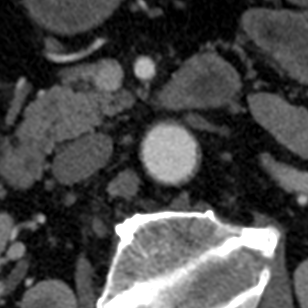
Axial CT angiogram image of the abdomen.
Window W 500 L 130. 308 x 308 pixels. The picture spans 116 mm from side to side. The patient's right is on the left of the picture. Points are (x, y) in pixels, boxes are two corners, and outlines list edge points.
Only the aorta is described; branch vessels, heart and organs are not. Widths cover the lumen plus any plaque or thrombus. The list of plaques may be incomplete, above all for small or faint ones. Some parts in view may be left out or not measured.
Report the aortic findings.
Abdominal aorta: (144, 127)-(200, 185)
- finding: single lumen, without aneurysm or stenosis
- size: measuring 24 by 20 mm
- contrast-filled lumen: near 230 HU